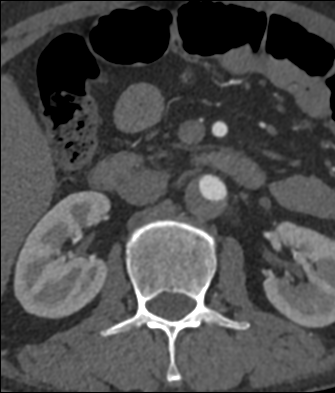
Transverse CT angiogram image through the abdomen.
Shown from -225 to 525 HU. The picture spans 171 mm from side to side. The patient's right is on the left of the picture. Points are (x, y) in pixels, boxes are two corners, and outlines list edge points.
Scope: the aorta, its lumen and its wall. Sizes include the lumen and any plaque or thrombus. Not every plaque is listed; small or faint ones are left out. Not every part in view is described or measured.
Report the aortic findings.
Abdominal aorta (185, 174)-(227, 216): dissection, measuring 22 by 22 mm. True lumen: outline (204, 176) (217, 178) (224, 186) (226, 194) (218, 199) (205, 197) (199, 187) (199, 181), on the left anterior side. False lumen: (199, 204), on the right posterior side, near 60 HU.